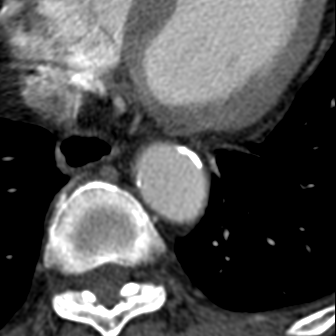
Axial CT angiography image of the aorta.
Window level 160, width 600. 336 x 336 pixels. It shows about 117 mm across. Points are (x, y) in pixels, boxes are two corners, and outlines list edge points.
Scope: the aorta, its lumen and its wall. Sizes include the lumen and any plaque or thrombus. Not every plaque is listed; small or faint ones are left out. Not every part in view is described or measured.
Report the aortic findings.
[{"segment": "aorta", "location": "outline (155, 144) (185, 146) (206, 167) (206, 194) (202, 206) (188, 220) (175, 220) (161, 214) (143, 198) (138, 187) (139, 158)", "finding": "single lumen, without aneurysm or stenosis", "size": "short axis about 24 mm (oblique cut)", "contrast-filled lumen": "about 250 HU", "calcified plaque": "(138, 183), on the right side; (194, 157), along the left anterior wall"}]